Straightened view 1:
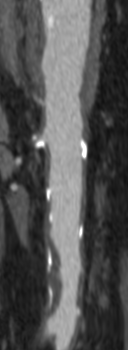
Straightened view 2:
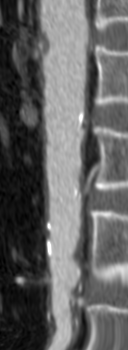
CT angiogram: the aorta straightened along its center line, two perpendicular views.
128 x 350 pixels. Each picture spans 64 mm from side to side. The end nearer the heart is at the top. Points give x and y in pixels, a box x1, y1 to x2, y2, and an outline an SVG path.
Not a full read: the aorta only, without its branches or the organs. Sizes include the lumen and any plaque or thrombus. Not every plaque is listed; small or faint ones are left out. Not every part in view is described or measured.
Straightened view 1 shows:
Aorta from the diaphragm to the abdominal part x1=34 y1=0 x2=91 y2=239: no aneurysm, dissection or stenosis, greatest width here about 24 mm. Lumen: outline M43 0H89L88 39L77 95L82 129L75 139L81 194L77 235L69 237L52 238L50 232V221L57 218L51 208V150L42 136L47 122L42 59L45 32L55 29L58 15L43 8Z, about 300 HU. Non-calcified wall material: outline M45 215L48 216L51 225L49 238H46L43 232Z; outline M85 58L89 60V68L87 70L88 81L85 83L87 88L85 92L86 123L83 124L78 95Z; (x=82, y=207). Wall calcification: (x=40, y=143); (x=48, y=193); (x=50, y=20); (x=51, y=217); (x=80, y=232); (x=84, y=153).
Abdominal aorta x1=40 y1=237 x2=84 y2=332: stenosis, greatest width here about 18 mm, about 5 cm long. Lumen: outline M70 237L78 238L80 260L75 296L74 330L73 332L48 331L46 326L59 305L63 288L59 275L61 273L60 255L53 240Z. Non-calcified wall material: (x=53, y=277); (x=78, y=300); (x=80, y=282). Wall calcification: (x=49, y=260).
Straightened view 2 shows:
Aorta from the diaphragm to the abdominal part x1=37 y1=0 x2=89 y2=240: single lumen, without aneurysm or stenosis, greatest width here about 24 mm. Non-calcified wall material: (x=43, y=132); (x=46, y=46). Wall calcification: (x=49, y=226); (x=80, y=117).
Abdominal aorta x1=44 y1=235 x2=83 y2=333: narrowed lumen (stenosis), up to about 18 mm wide on this picture, about 5 cm long. Lumen: (x=66, y=277). Non-calcified wall material: (x=49, y=287); (x=76, y=308). Wall calcification: (x=49, y=247).
IMPRESSION
Stenosis of the abdominal aorta. Calcified and non-calcified wall material.